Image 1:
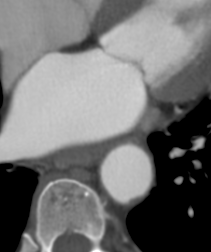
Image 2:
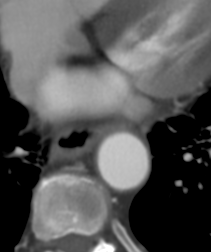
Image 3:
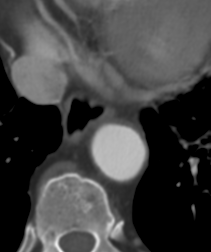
Consecutive axial CT angiography images running from head to feet.
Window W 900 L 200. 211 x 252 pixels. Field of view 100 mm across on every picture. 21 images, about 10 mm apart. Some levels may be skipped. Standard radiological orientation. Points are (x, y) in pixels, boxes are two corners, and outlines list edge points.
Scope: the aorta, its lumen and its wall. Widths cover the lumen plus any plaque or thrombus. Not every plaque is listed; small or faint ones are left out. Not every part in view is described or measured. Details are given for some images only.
Image 3. Descending aorta outline (103, 125) (131, 127) (140, 136) (146, 148) (146, 156) (140, 169) (130, 179) (113, 179) (107, 176) (94, 161) (92, 140): no aneurysm, dissection or stenosis, about 26 mm across.
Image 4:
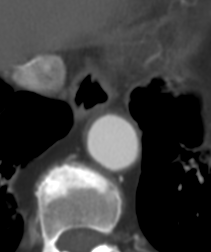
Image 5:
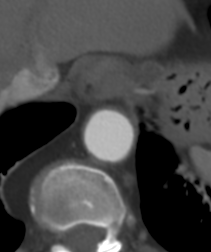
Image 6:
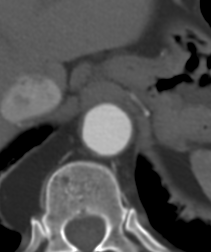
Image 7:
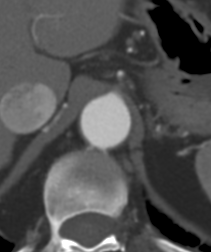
Image 7. Aorta outline (106, 93) (114, 93) (122, 98) (129, 111) (130, 128) (127, 135) (115, 146) (100, 148) (93, 146) (83, 135) (80, 128) (80, 115) (92, 99): single lumen, without aneurysm or stenosis, about 25 mm across.
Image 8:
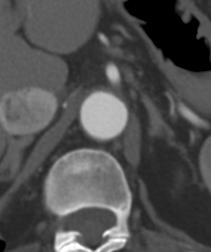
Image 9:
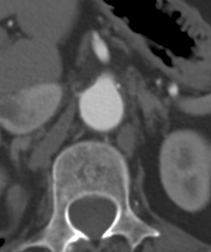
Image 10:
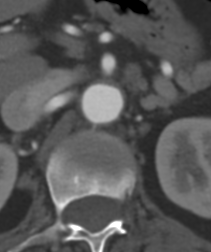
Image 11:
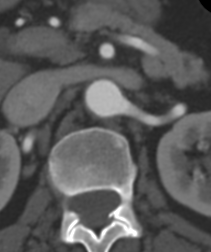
Image 9. Aorta outline (93, 84) (111, 86) (122, 98) (122, 117) (107, 131) (92, 128) (80, 115) (80, 95): single lumen, without aneurysm or stenosis, 23 x 21 mm.
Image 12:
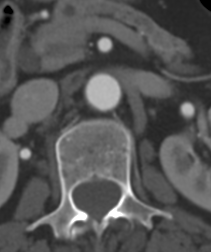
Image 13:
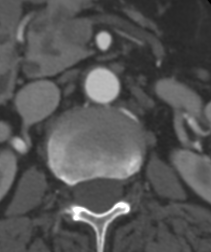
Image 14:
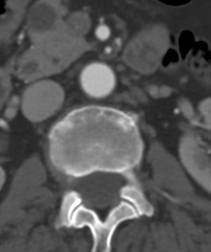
Image 12. Abdominal aorta outline (97, 74) (113, 76) (119, 84) (119, 101) (112, 108) (98, 109) (87, 101) (87, 82): not aneurysmal, dissected or narrowed, diameter about 17 mm.
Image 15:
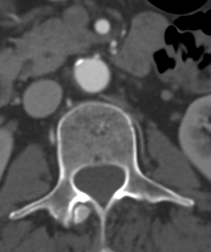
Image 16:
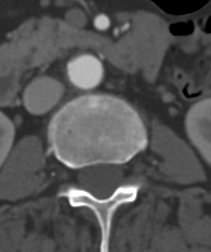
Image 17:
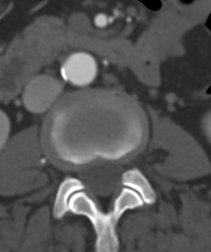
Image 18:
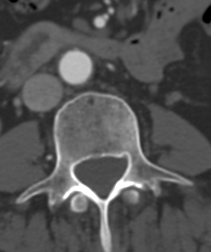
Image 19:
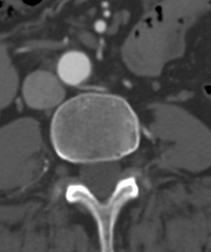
Image 18. Abdominal aorta outline (72, 50) (84, 52) (92, 62) (91, 73) (83, 83) (70, 84) (59, 73) (60, 59): no aneurysm, dissection or stenosis, about 16 mm across.
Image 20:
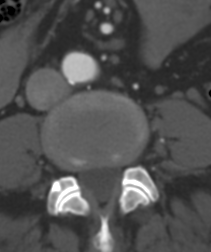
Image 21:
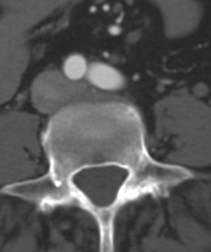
Image 20. Abdominal aorta outline (71, 52) (82, 52) (95, 61) (96, 74) (90, 80) (80, 81) (78, 84) (70, 84) (67, 81) (62, 71) (62, 62): no aneurysm, dissection or stenosis, 17 x 16 mm.
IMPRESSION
No aneurysm, dissection or stenosis on these images. Atherosclerosis, with calcified plaque and non-calcified plaque or thrombus.